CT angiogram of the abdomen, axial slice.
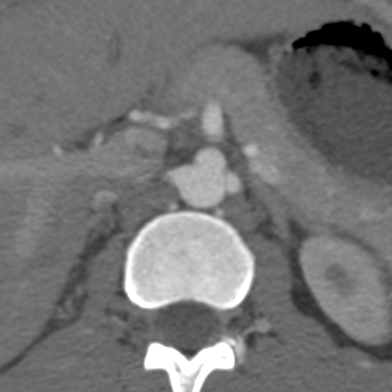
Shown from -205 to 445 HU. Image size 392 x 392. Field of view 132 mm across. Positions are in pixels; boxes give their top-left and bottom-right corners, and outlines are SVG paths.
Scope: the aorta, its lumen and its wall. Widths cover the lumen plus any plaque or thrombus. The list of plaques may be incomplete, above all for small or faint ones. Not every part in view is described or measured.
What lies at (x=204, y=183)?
Lumen of the abdominal aorta.
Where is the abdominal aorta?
x1=172 y1=150 x2=237 y2=205.
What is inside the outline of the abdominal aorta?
Lumen: about 250 HU.
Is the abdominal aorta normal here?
Unremarkable.
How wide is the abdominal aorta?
Measuring 20 by 18 mm.